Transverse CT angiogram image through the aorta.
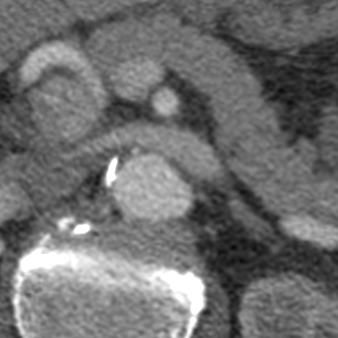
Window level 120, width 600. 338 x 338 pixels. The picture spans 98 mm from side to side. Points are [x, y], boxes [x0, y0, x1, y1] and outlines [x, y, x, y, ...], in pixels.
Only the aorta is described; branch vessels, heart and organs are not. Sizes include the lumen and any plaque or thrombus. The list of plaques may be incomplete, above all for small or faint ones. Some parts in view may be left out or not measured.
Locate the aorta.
Outline [144, 156, 159, 156, 187, 186, 180, 214, 165, 219, 129, 217, 105, 186, 105, 170, 115, 160].
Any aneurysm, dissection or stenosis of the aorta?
Not aneurysmal, dissected or narrowed.
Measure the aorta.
Short axis about 18 mm (oblique cut).
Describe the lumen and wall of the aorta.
Patent lumen: about 230 HU. Wall calcification: [110, 175], along the right wall.